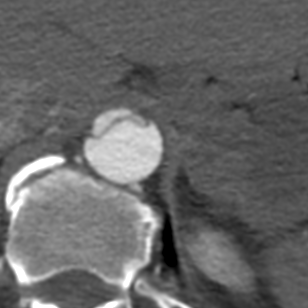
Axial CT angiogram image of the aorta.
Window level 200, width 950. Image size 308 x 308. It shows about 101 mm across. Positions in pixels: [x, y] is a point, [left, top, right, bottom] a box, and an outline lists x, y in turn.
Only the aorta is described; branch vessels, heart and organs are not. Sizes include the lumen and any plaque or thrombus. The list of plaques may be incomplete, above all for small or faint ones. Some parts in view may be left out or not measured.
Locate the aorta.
[86, 110, 162, 182].
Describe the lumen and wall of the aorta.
True lumen: [103, 123], on the right anterior side, near 420 HU. False lumen: [127, 152], near 490 HU.
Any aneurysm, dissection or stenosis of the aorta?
Dissected, with a true and a false lumen.
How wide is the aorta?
25 x 24 mm.